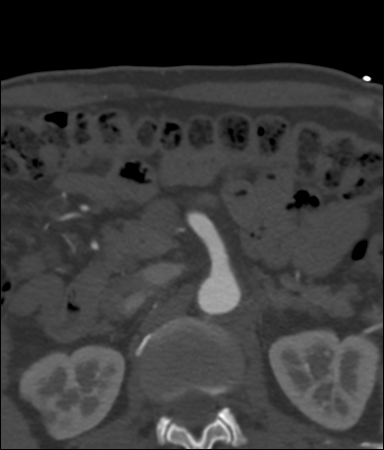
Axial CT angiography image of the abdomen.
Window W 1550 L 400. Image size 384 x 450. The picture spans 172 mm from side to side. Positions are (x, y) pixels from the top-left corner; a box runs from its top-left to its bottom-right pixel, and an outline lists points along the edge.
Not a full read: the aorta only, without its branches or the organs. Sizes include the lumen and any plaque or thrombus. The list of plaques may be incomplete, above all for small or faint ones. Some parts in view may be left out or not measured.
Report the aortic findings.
Abdominal aorta outline (211, 272) (228, 273) (245, 288) (248, 305) (237, 320) (230, 323) (210, 320) (198, 308) (198, 290): single lumen, without aneurysm or stenosis, diameter about 23 mm. Lumen: outline (211, 272) (232, 275) (240, 291) (239, 299) (230, 302) (233, 308) (219, 314) (205, 312) (198, 303) (198, 291), along the right anterior wall, near 600 HU. Non-calcified plaque or thrombus: outline (240, 286) (245, 288) (248, 296) (245, 312) (230, 323) (210, 320) (208, 315) (225, 314) (234, 308) (240, 308), along the left posterior wall, about 60 HU.